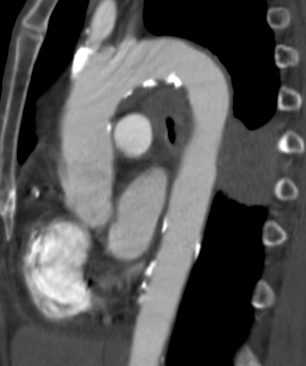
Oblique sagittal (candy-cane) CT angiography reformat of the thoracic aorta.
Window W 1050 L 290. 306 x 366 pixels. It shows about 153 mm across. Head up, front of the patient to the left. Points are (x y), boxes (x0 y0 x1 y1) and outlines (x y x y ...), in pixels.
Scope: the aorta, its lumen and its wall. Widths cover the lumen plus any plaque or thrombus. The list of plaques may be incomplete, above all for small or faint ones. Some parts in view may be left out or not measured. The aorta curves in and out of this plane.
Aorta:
Aorta from the ascending part to the descending thoracic part outline (129 37 174 40 203 52 220 70 228 93 210 214 178 296 162 365 123 365 124 338 166 193 196 133 184 90 170 81 138 84 119 100 110 117 109 191 66 191 62 183 63 118 74 55 81 47 102 49): single lumen, without aneurysm or stenosis, up to about 29 mm wide on this picture. Non-calcified wall material: outline (136 303 141 308 135 325 130 361 128 365 123 365 124 338 127 336 128 320 134 313); outline (157 231 161 233 162 240 156 253 158 256 154 258 149 255 150 248 154 246 154 235); (167 198). Calcified plaque: (77 58); (149 82); (149 270); (165 226); (177 82); (197 247).
Impression:
No aneurysm, dissection or stenosis here. Atherosclerosis, with calcified plaque and non-calcified plaque or thrombus.